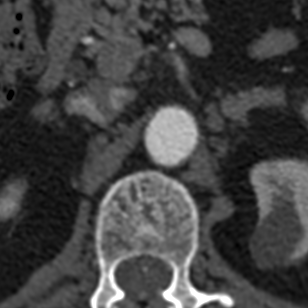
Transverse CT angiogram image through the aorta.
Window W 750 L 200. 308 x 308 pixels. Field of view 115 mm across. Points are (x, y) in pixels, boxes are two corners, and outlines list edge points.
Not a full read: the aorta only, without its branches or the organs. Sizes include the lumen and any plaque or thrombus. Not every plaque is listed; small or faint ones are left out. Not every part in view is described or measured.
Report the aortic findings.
[{"segment": "aorta", "location": "(148, 109)-(196, 161)", "finding": "not aneurysmal, dissected or narrowed", "size": "20 x 18 mm"}]